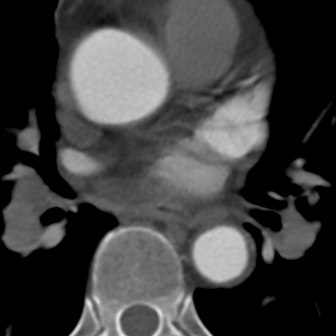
Transverse CT angiogram image through the chest.
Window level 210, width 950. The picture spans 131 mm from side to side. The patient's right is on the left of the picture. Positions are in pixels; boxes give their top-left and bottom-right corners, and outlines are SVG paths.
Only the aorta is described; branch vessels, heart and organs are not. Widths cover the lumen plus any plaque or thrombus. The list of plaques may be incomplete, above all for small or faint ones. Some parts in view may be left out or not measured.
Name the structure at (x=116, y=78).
Patent lumen of the ascending aorta.
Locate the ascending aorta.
x1=69 y1=28 x2=168 y2=123.
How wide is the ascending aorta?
Diameter about 38 mm.
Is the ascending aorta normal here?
Slightly wide (borderline), with no dissection or stenosis.
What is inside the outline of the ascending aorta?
Patent lumen: about 420 HU.
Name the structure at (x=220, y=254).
Patent lumen of the descending aorta.
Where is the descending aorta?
x1=193 y1=226 x2=247 y2=281.
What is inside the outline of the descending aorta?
Patent lumen: near 450 HU.
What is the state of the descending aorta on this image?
Single lumen, without aneurysm or stenosis.
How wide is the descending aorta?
About 22 mm across.